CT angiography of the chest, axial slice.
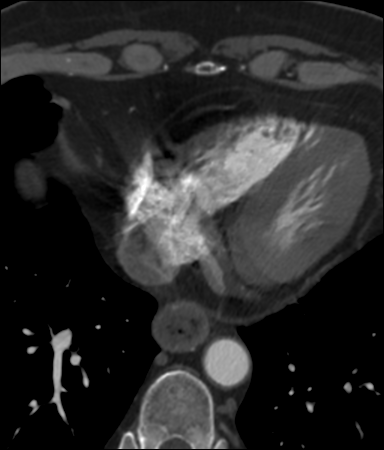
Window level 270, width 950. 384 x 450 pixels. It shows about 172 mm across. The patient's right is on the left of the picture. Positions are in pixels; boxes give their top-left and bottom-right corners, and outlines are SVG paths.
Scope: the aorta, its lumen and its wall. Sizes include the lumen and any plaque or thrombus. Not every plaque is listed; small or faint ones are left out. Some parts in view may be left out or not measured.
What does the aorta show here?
Descending thoracic aorta x1=206 y1=341 x2=246 y2=384: single lumen, without aneurysm or stenosis, about 19 mm across. Contrast-filled lumen: about 410 HU.